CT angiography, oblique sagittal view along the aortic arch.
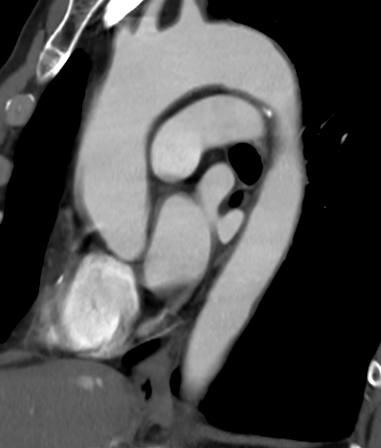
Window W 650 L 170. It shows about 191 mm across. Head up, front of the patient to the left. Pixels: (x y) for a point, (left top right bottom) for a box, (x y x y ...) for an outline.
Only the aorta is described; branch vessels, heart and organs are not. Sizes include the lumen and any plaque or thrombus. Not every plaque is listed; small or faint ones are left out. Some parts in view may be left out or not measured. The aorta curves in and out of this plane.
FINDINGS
Aorta from the ascending part to the descending thoracic part (77 20 301 387): mild dilatation in the arch, greatest width here about 38 mm.
Impression:
Mild dilatation of the aortic arch.